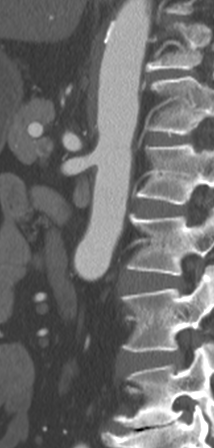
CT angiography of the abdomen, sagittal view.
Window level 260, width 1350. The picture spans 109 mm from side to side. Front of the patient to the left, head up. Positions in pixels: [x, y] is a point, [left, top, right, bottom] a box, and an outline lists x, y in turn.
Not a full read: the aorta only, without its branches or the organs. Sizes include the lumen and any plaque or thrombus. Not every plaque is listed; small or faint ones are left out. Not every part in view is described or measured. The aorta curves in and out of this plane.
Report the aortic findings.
Aorta from the descending thoracic part to the abdominal part outline [129, 0, 145, 0, 147, 3, 148, 29, 137, 86, 140, 108, 129, 147, 126, 208, 111, 261, 99, 276, 85, 278, 76, 269, 75, 256, 92, 217, 98, 169, 94, 164, 84, 164, 84, 161, 100, 138, 96, 126, 96, 100, 106, 33]: single lumen, without aneurysm or stenosis, greatest width here about 21 mm. Wall calcification: [106, 40].